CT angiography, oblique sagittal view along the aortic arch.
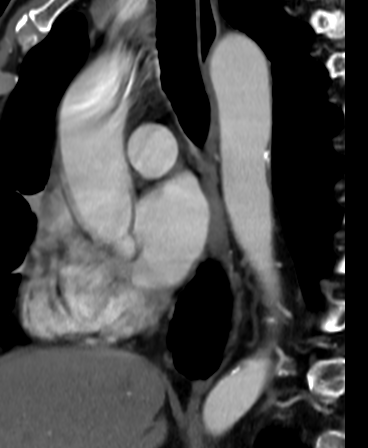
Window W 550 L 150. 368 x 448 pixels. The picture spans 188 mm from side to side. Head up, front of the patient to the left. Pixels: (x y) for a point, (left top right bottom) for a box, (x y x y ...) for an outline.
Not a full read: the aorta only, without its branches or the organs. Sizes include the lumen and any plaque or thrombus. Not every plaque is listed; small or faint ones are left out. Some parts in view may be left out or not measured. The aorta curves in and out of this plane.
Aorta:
Ascending aorta (59 43 135 191): not aneurysmal, dissected or narrowed, greatest width here about 33 mm.
Descending aorta (209 33 277 294): no dissection or stenosis seen; the true width is hard to judge on this cut, greatest width here about 29 mm. Wall calcification: (265 155).
Aorta from the descending thoracic part to the diaphragm outline (254 353 258 353 259 358 261 354 266 359 266 378 260 392 252 405 231 426 217 435 211 433 204 423 203 416 208 395 218 380 222 379 222 375 236 365 237 361 242 358 255 358 257 356): no aneurysm, dissection or stenosis, greatest width here about 20 mm.
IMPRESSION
No dissection or stenosis here. Atherosclerosis, with calcified plaque.